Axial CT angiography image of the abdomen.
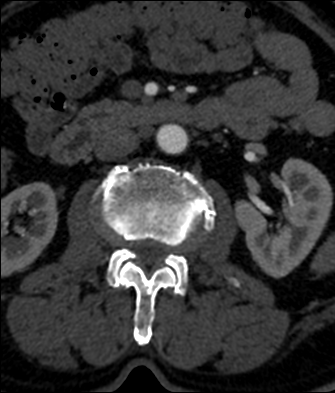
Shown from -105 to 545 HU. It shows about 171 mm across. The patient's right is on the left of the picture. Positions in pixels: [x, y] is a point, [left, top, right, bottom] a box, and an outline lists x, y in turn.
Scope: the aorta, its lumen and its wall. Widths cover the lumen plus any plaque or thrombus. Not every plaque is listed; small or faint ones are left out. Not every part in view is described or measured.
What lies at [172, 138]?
Contrast-filled lumen of the abdominal aorta.
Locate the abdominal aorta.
[159, 126, 185, 151].
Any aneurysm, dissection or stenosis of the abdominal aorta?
Single lumen, without aneurysm or stenosis.
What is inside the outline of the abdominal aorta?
Contrast-filled lumen: near 300 HU.
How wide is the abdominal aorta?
Diameter about 14 mm.